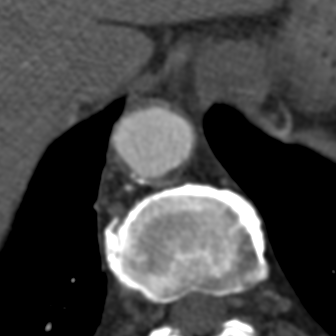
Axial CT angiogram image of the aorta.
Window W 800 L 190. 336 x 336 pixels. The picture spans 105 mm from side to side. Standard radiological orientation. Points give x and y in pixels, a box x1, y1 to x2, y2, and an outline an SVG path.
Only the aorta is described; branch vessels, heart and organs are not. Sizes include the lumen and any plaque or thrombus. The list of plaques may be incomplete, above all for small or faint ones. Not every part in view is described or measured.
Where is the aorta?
x1=112 y1=109 x2=190 y2=183.
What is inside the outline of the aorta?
Patent lumen: near 280 HU.
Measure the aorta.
24 x 22 mm.
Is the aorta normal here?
Not aneurysmal, dissected or narrowed.